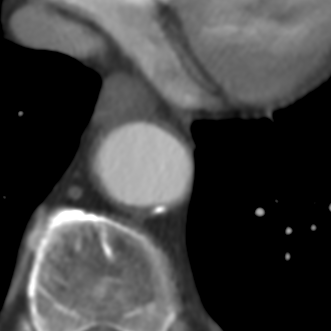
CT angiogram of the chest, axial slice.
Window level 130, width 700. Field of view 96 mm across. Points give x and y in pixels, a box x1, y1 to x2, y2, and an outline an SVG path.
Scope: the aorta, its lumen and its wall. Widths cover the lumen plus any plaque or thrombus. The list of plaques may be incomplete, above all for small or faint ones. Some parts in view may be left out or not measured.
Aorta:
Descending thoracic aorta x1=100 y1=125 x2=189 y2=209: single lumen, without aneurysm or stenosis, 27 x 24 mm. Calcified plaque: (x=159, y=209), along the posterior wall.
Summary:
No aneurysm, dissection or stenosis here. Atherosclerosis, with calcified plaque.